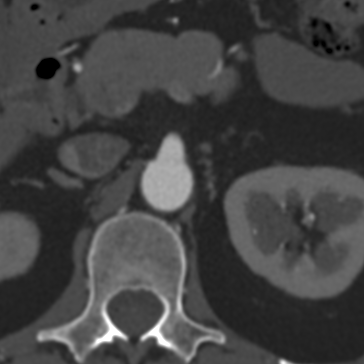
CT angiography of the aorta, axial slice.
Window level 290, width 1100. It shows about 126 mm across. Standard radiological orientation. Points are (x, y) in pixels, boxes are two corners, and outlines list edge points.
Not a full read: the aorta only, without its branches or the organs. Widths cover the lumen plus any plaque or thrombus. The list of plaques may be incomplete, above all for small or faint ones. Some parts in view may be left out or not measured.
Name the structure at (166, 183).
Contrast-filled lumen of the aorta.
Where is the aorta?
(142, 155)-(191, 210).
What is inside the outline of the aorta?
Contrast-filled lumen: near 470 HU.
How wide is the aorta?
20 x 17 mm.
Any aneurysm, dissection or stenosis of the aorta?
No aneurysm, dissection or stenosis.